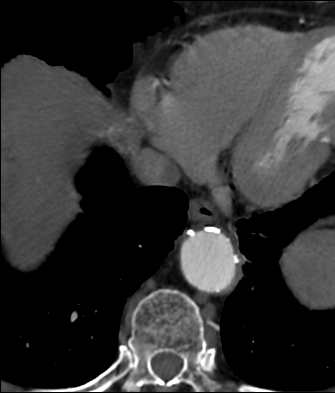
Transverse CT angiography image through the chest.
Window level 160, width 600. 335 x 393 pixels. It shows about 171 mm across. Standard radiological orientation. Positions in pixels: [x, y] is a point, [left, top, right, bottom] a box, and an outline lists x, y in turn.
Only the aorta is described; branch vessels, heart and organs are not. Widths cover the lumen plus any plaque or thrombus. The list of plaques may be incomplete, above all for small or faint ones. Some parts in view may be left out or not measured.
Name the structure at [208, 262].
Lumen of the descending aorta.
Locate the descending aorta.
[179, 225, 239, 292].
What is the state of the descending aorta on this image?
Wider than usual; no dissection or stenosis.
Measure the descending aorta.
About 31 mm wide, cut at a slant.
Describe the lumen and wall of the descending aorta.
Lumen: near 280 HU. Wall calcification: [190, 232], along the right anterior wall; [211, 229], along the anterior wall; [236, 260], on the left side.